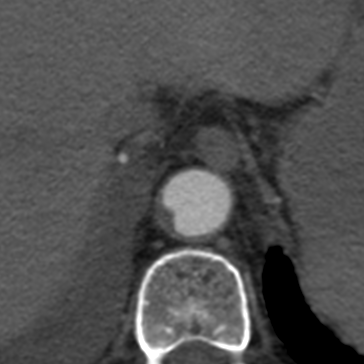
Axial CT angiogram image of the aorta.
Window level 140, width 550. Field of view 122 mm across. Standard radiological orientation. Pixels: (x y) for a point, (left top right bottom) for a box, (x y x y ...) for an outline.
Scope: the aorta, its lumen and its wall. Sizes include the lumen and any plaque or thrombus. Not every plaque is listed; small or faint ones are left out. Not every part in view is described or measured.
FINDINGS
Aorta (160 163 241 244): no aneurysm, dissection or stenosis, 28 x 28 mm. Lumen: outline (187 171 207 171 215 175 229 193 229 206 219 225 191 236 174 227 174 211 164 203 164 188 171 179), near 220 HU. Non-calcified wall material: outline (161 204 173 212 172 230 166 227 160 215), on the right side; outline (189 163 213 163 225 169 241 191 241 216 235 228 213 244 189 244 186 238 203 235 220 226 230 206 230 189 219 176 207 170 187 170), on the left side.
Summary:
No aneurysm, dissection or stenosis here. Atherosclerosis, with non-calcified plaque or thrombus.